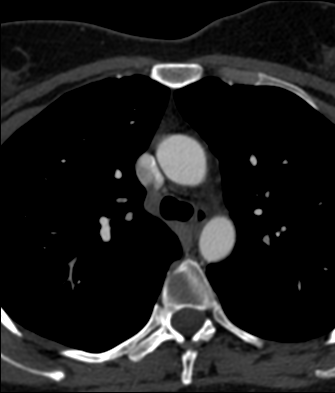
Axial CT angiogram image of the chest.
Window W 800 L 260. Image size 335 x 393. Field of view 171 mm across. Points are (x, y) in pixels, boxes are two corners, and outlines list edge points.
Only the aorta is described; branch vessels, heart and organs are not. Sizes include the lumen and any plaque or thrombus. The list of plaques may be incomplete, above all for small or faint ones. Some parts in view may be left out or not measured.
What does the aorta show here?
Ascending aorta: (157, 136)-(205, 182)
- finding: unremarkable
- size: about 23 mm wide, cut at a slant
Descending aorta: (199, 216)-(233, 260)
- finding: normal
- size: about 17 mm wide, cut at a slant